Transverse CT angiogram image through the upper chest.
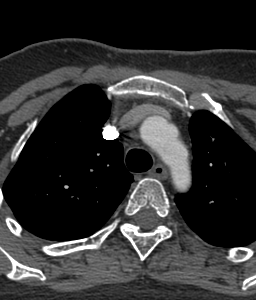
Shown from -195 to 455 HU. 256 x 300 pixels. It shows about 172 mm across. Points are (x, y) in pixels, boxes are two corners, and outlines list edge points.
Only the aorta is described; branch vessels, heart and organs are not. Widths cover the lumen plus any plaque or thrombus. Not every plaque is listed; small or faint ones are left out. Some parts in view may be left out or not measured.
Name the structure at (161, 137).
Contrast-filled lumen of the aortic arch.
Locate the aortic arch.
Outline (150, 116) (154, 116) (173, 125) (178, 131) (178, 138) (187, 150) (190, 180) (188, 186) (184, 190) (180, 190) (176, 187) (173, 182) (170, 168) (140, 136) (140, 127) (143, 121).
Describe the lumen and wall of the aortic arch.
Contrast-filled lumen: near 250 HU.
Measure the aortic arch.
Seen along its length, about 20 mm in width.
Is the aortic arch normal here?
Not aneurysm-sized on this cut, with no dissection or stenosis.